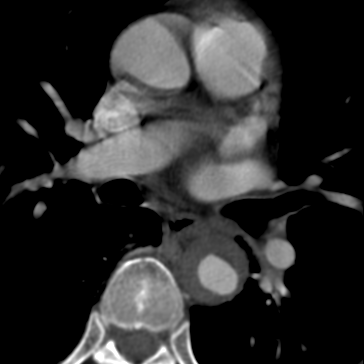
Axial CT angiography image of the chest.
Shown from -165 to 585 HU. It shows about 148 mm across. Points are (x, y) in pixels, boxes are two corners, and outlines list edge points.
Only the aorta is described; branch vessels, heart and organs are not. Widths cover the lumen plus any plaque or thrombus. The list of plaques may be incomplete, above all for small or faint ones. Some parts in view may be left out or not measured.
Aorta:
Ascending aorta (115, 19)-(188, 87): single lumen, without aneurysm or stenosis, about 23 mm wide, cut at a slant. Contrast-filled lumen: about 250 HU.
Descending aorta (179, 235)-(248, 303): non-enhancing thickening of the wall that narrows the lumen, measuring 29 by 28 mm. Contrast-filled lumen: (217, 275), on the left posterior side, 30% of the cross-section, near 310 HU. Wall thickening: (206, 245), nearly circumferential.
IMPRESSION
Non-enhancing wall thickening of the descending aorta.